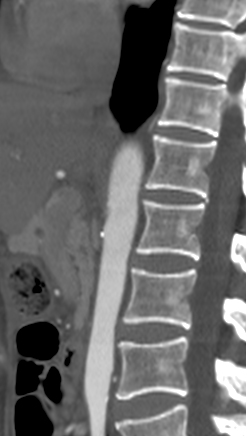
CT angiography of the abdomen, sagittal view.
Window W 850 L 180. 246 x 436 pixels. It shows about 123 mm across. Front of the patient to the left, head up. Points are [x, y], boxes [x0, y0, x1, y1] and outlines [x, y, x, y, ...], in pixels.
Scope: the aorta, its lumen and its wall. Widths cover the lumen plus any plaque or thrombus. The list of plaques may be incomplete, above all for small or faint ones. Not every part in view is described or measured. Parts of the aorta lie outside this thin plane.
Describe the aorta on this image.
Abdominal aorta outline [125, 146, 135, 146, 141, 159, 140, 183, 136, 197, 137, 216, 126, 257, 122, 292, 113, 325, 111, 371, 106, 392, 109, 395, 105, 411, 91, 411, 88, 408, 85, 384, 104, 248, 100, 235, 108, 216, 109, 185, 115, 159]: no aneurysm, dissection or stenosis, cut off-center by this plane.